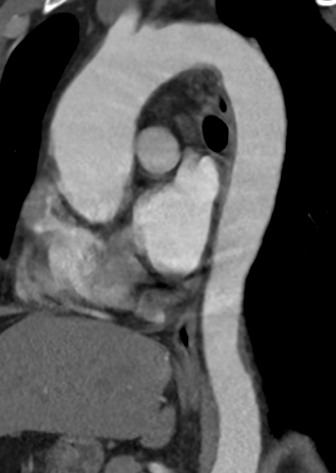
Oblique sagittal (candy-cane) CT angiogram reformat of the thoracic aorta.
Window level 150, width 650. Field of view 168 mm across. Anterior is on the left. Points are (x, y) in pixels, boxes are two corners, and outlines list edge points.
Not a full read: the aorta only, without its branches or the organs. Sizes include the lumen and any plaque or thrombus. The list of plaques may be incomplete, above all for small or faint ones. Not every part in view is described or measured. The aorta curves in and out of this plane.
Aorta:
Aorta from the ascending part to the diaphragm (51, 23)-(283, 472): wider than usual in the ascending part, up to about 40 mm wide on this picture. Non-calcified wall material: outline (238, 326) (244, 331) (242, 335) (244, 351) (249, 354) (251, 374) (245, 372) (236, 351).
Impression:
Mild dilatation of the ascending aorta. Atherosclerosis, with non-calcified plaque or thrombus.